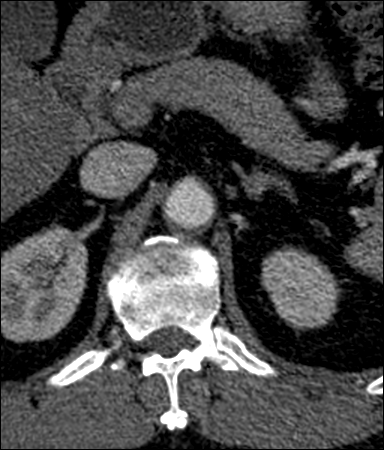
Transverse CT angiogram image through the aorta.
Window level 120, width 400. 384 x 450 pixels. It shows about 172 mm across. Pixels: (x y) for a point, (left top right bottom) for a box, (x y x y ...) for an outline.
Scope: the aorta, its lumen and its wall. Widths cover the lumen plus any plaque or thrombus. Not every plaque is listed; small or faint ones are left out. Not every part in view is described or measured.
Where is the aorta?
Outline (183 180 203 183 215 197 213 217 210 223 199 231 177 230 164 214 165 195).
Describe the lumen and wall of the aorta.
Patent lumen: outline (183 180 194 180 197 186 212 198 212 212 209 218 191 227 184 226 166 213 169 209 168 197). Non-calcified wall material: (178 227), on the right posterior side.
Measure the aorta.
Measuring 24 by 23 mm.
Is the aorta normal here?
Single lumen, without aneurysm or stenosis.